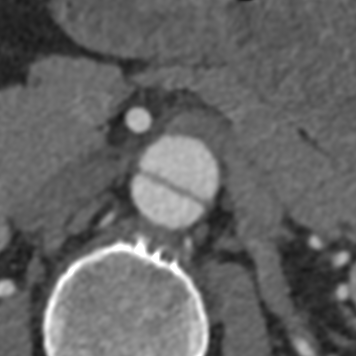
Transverse CT angiography image through the abdomen.
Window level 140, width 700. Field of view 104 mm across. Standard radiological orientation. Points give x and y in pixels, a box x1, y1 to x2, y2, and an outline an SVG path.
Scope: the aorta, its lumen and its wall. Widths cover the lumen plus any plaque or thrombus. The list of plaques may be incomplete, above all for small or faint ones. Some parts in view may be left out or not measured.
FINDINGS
Abdominal aorta outline M161 138L196 140L215 163V189L204 200L201 212L187 224L168 226L155 222L133 196L140 161Z: dissection, with two lumens, 27 x 23 mm. True lumen: outline M139 174L189 197L201 207V212L191 222L178 226L150 219L133 196V182Z, on the right posterior side. False lumen: outline M161 138L196 140L211 155L215 189L208 196H198L157 173L143 171L140 161Z, along the left anterior wall, near 280 HU.
Impression:
Dissection of the abdominal aorta.